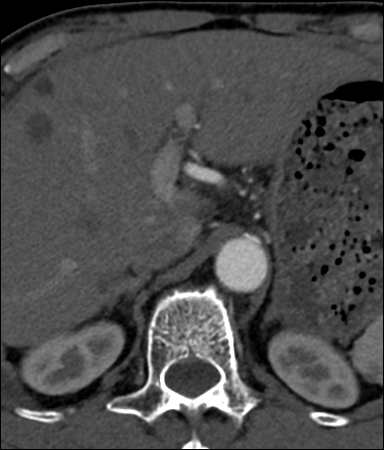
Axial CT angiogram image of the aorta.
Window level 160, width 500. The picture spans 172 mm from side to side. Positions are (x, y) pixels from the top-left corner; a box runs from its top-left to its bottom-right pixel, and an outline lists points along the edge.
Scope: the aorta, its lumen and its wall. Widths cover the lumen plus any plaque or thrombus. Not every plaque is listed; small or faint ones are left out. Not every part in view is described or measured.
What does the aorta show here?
Aorta (218, 234)-(264, 290): not aneurysmal, dissected or narrowed, 25 x 21 mm.